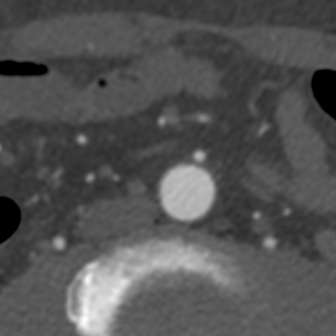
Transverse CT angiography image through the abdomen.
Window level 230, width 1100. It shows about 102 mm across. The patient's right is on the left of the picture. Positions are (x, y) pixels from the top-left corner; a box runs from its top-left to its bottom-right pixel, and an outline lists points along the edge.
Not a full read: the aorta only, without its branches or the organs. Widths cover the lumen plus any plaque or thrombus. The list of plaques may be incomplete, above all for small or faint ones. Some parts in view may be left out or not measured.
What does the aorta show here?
Abdominal aorta outline (177, 166) (202, 168) (214, 182) (209, 207) (191, 220) (171, 216) (161, 204) (161, 180): single lumen, without aneurysm or stenosis, diameter about 17 mm.